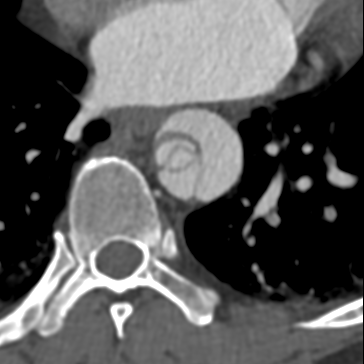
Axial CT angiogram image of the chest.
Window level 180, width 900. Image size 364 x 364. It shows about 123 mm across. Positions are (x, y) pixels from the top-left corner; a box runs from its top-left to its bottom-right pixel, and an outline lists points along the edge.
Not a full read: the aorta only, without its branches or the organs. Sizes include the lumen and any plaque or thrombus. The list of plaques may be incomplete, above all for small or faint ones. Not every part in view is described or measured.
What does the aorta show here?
Descending thoracic aorta (157, 111)-(241, 199): dissected, with a true and a false lumen, measuring 31 by 29 mm. True lumen: (183, 157), on the right side, about 340 HU. False lumen: (219, 159), about 350 HU.